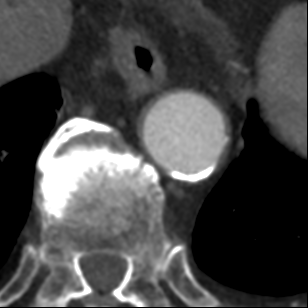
Axial CT angiogram image of the aorta.
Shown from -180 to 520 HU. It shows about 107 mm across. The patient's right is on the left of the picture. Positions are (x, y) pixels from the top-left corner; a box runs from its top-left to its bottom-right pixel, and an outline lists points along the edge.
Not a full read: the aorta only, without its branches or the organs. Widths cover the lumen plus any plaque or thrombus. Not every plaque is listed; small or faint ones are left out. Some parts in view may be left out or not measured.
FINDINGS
Aorta (144, 94)-(224, 178): single lumen, without aneurysm or stenosis, diameter about 29 mm. Contrast-filled lumen: about 300 HU. Calcified plaque: (205, 173), on the posterior side.
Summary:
No aneurysm, dissection or stenosis here. Atherosclerosis, with aortic wall calcification.